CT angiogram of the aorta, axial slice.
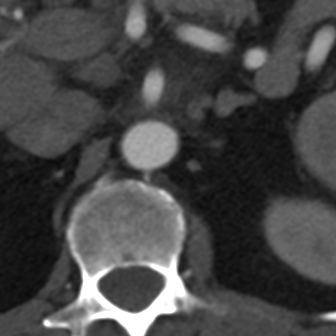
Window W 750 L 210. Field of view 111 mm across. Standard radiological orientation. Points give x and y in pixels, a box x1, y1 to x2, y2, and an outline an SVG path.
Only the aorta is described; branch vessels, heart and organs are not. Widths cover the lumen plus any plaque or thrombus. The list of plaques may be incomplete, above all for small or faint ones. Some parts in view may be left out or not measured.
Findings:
Aorta x1=124 y1=122 x2=175 y2=168: not aneurysmal, dissected or narrowed, measuring 18 by 15 mm. Patent lumen: about 320 HU.
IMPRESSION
No aneurysm, dissection or stenosis here.